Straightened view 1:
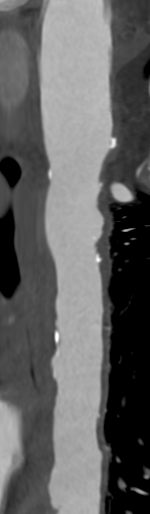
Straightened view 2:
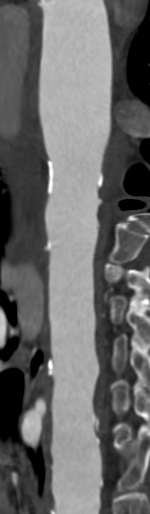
Straightened (curved planar) CT angiogram reformats of the aorta in two planes at right angles.
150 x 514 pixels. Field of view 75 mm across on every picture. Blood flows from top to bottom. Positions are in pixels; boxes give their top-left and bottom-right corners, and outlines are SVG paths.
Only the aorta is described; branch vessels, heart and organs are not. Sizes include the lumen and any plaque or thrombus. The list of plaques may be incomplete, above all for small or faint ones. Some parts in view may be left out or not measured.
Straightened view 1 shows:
Aorta from the ascending part to the descending thoracic part x1=39 y1=0 x2=122 y2=513: borderline in width in the ascending part, below aneurysm size; no dissection or stenosis, up to about 36 mm wide on this picture. Non-calcified plaque or thrombus: (x=50, y=297); (x=51, y=395); (x=105, y=267). Wall calcification: (x=50, y=173); (x=57, y=336); (x=97, y=259); (x=113, y=141).
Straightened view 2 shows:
Aorta from the ascending part to the descending thoracic part x1=38 y1=0 x2=112 y2=513: slightly wide in the ascending part (borderline), with no dissection or stenosis, greatest width here about 36 mm. Non-calcified plaque or thrombus: (x=47, y=455); (x=103, y=214). Wall calcification: (x=50, y=365); (x=51, y=173); (x=100, y=181).
Impression:
Borderline calibre of the ascending aorta. Calcified plaque and non-calcified plaque or thrombus.